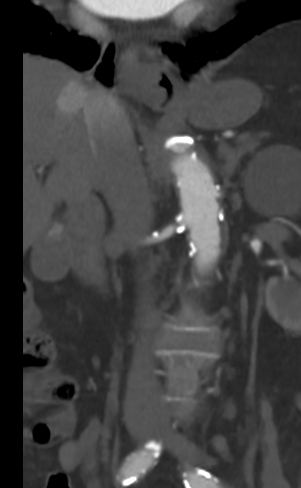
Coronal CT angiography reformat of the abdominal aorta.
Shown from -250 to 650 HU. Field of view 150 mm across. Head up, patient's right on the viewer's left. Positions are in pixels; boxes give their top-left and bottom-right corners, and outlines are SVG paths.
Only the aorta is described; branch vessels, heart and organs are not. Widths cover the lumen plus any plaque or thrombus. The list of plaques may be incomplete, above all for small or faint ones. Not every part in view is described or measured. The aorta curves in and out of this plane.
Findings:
Abdominal aorta outline M172 135H185L192 148L201 151L202 162L223 190L221 204L225 229L229 233L225 251L208 279H202L190 257L187 236L179 227L173 226L181 207L171 169L173 152L164 149L165 141Z: no aneurysm, dissection or stenosis, greatest width here about 22 mm. Lumen: outline M175 143L192 144L186 159L207 165L221 193L217 198L219 254L204 272L196 266L198 251L188 239L189 225L178 223L183 213L180 183L171 169Z, about 360 HU. Non-calcified wall material: outline M214 263L217 264L214 274H211L208 279H203L202 274Z; outline M220 220L225 221V229L228 233L225 251L222 253L220 252L222 241Z. Wall calcification: (x=179, y=218); (x=180, y=229); (x=187, y=139); (x=193, y=156); (x=193, y=249); (x=221, y=217).
Right iliac artery outline M145 443H156L158 446L155 464L140 482L123 487L120 482H116L114 474L122 461Z: not aneurysmal, dissected or narrowed. Lumen: outline M140 448L144 453L150 450L155 455L154 463L148 469L144 468L142 478L128 477L118 482L117 476L124 460L131 453L135 455Z, near 310 HU. Wall calcification: (x=129, y=481); (x=152, y=445).
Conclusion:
No aneurysm, dissection or stenosis here. Atherosclerosis, with calcified and non-calcified wall material.